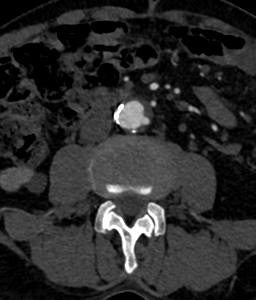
Axial CT angiography image of the abdomen.
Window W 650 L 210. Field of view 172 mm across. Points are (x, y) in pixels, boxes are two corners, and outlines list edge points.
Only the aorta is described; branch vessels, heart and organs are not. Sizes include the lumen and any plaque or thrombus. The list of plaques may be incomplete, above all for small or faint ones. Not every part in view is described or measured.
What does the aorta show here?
Abdominal aorta (114, 97)-(152, 132): thickened wall, lumen only mildly narrowed, diameter about 25 mm. Contrast-filled lumen: outline (132, 101) (138, 102) (143, 107) (142, 115) (148, 119) (148, 122) (141, 123) (135, 128) (123, 127) (121, 125) (122, 120) (120, 119) (120, 114) (127, 103), taking 50% of the vessel's area, about 320 HU. Non-calcified wall material: outline (141, 124) (149, 125) (143, 130) (138, 131) (136, 128), on the left posterior side; outline (130, 97) (140, 97) (149, 103) (152, 109) (152, 119) (150, 123) (149, 119) (143, 115) (144, 107) (138, 101) (132, 100) (125, 103) (122, 102), on the left anterior side. Wall calcification: (120, 107), along the right wall.